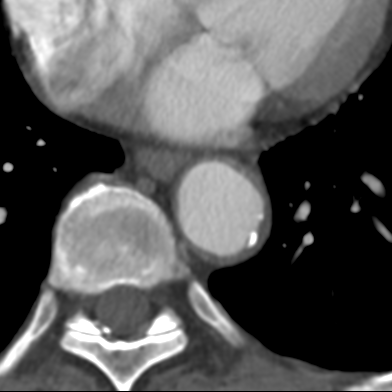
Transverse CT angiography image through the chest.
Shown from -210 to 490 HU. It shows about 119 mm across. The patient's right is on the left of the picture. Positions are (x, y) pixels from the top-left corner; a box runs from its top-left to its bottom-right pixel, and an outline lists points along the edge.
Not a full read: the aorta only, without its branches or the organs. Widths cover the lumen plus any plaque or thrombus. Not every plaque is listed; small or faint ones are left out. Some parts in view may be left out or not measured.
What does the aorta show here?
Descending aorta: (177, 160)-(269, 261)
- finding: no aneurysm, dissection or stenosis
- size: diameter about 30 mm
- non-calcified wall material: (242, 254), on the posterior side; outline (241, 165) (260, 178) (265, 185) (263, 193) (238, 170), on the left anterior side; (263, 230), on the left posterior side
- wall calcification: (253, 238), on the left posterior side